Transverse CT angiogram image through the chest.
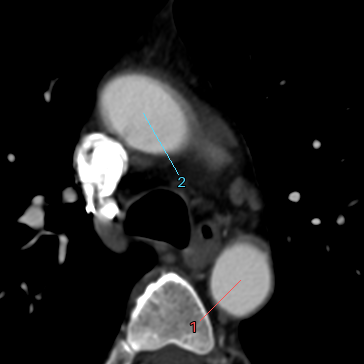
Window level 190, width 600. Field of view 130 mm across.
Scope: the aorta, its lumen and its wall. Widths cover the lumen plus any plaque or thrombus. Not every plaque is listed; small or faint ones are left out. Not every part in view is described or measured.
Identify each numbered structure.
1. Patent lumen of the descending thoracic aorta.
2. Patent lumen of the ascending aorta.
No aneurysm, dissection or stenosis here.